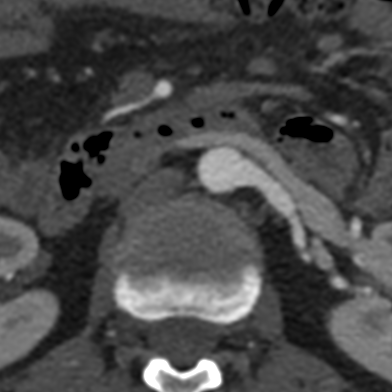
Axial CT angiogram image of the abdomen.
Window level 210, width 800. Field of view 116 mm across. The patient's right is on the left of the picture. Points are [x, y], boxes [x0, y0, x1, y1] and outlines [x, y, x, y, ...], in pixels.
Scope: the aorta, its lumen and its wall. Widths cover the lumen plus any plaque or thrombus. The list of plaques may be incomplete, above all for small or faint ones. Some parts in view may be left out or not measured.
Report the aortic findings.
Abdominal aorta: outline [219, 142, 235, 144, 245, 154, 254, 168, 249, 182, 213, 189, 201, 177, 203, 154]
- finding: normal
- size: about 15 mm across
- contrast-filled lumen: near 350 HU